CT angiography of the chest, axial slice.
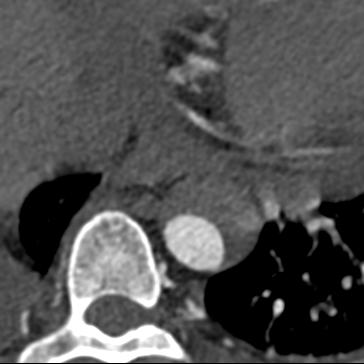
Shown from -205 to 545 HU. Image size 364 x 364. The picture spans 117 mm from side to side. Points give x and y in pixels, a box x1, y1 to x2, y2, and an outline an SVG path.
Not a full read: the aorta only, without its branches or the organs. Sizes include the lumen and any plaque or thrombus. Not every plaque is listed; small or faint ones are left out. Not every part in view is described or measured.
FINDINGS
Descending thoracic aorta x1=164 y1=174 x2=257 y2=269: dissected segment, 31 x 30 mm. True lumen: outline M179 214L200 216L215 225L223 243L217 269L189 267L166 246V223Z, along the right posterior wall, near 380 HU. Non-calcified plaque or thrombus: (x=222, y=203), along the left anterior wall.
Impression:
Dissection of the descending thoracic aorta.